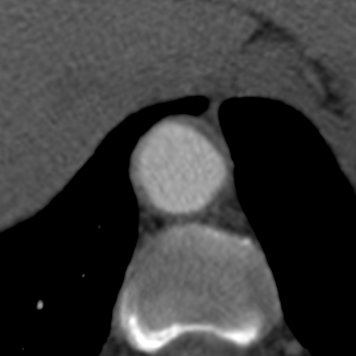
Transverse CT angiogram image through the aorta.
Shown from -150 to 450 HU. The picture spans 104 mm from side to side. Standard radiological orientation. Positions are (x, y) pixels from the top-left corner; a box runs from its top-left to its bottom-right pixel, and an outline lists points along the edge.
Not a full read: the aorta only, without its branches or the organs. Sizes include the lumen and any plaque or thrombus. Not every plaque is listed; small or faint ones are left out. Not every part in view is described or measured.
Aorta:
Aorta (128, 116)-(231, 218): single lumen, without aneurysm or stenosis, measuring 30 by 30 mm. Contrast-filled lumen: outline (165, 123) (189, 127) (222, 160) (224, 174) (198, 209) (163, 209) (142, 183) (140, 153) (154, 130). Non-calcified plaque or thrombus: outline (151, 126) (153, 132) (139, 153) (139, 177) (154, 203) (151, 208) (135, 192) (128, 171) (135, 142), along the right wall; outline (175, 116) (194, 118) (212, 127) (226, 146) (231, 162) (229, 181) (212, 207) (205, 203) (227, 173) (223, 160) (203, 136) (174, 122), on the left anterior side.
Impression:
No aneurysm, dissection or stenosis here. Non-calcified plaque or thrombus.